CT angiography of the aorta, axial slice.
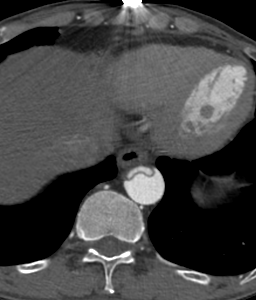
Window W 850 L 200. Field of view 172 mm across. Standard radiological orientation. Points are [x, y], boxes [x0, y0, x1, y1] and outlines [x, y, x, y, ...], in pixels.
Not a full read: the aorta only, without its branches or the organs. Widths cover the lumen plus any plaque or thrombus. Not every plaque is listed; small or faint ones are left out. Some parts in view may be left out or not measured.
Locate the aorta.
[125, 167, 163, 204].
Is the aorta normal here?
Dissection.
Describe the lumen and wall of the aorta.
True lumen: outline [138, 167, 148, 168, 151, 173, 147, 174, 139, 170, 128, 177, 128, 174], along the anterior wall, near 390 HU. False lumen: [145, 189], about 460 HU.
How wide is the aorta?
Diameter about 26 mm.